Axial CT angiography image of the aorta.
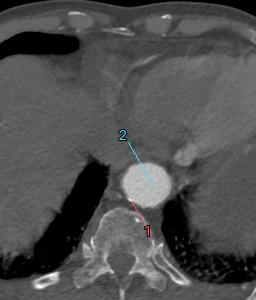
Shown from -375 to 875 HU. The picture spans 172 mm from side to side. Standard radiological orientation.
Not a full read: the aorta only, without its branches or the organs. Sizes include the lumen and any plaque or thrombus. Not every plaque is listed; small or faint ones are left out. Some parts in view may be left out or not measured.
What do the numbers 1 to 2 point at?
1. Wall calcification in the aorta.
2. Lumen of the aorta.
Mild dilatation of the aorta. Aortic wall calcification.